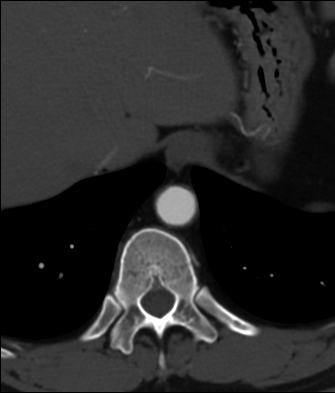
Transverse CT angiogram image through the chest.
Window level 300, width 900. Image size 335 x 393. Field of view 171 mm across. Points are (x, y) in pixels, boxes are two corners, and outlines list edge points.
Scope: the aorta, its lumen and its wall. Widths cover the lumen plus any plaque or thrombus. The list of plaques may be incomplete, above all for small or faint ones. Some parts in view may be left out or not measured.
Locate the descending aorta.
(156, 186)-(195, 224).
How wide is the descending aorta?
Measuring 21 by 20 mm.
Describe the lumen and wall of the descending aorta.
Lumen: about 450 HU.
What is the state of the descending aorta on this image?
Not aneurysmal, dissected or narrowed.